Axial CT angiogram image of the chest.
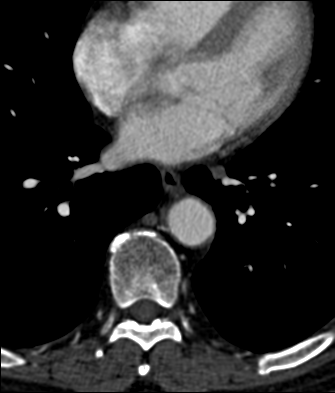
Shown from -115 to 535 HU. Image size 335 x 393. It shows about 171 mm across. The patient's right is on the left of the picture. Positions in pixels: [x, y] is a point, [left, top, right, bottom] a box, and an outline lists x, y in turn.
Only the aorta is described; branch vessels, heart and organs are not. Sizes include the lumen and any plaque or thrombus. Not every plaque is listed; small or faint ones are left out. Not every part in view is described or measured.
Aorta:
Descending thoracic aorta [168, 198, 214, 245]: not aneurysmal, dissected or narrowed, measuring 26 by 23 mm.
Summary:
No aneurysm, dissection or stenosis here.